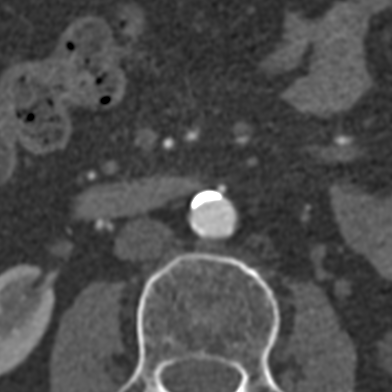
CT angiography of the abdomen, axial slice.
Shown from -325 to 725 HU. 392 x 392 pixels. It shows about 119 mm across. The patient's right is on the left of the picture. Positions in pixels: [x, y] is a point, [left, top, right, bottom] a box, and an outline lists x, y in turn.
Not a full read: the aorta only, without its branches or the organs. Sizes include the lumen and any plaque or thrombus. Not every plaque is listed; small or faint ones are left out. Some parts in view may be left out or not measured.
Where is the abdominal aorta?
[192, 191, 235, 236].
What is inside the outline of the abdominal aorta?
Lumen: [218, 222]. Calcified plaque: [196, 201], along the right anterior wall; [201, 231], on the right posterior side.
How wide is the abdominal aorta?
About 14 mm across.
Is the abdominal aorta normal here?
Single lumen, without aneurysm or stenosis.